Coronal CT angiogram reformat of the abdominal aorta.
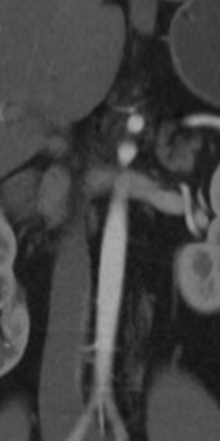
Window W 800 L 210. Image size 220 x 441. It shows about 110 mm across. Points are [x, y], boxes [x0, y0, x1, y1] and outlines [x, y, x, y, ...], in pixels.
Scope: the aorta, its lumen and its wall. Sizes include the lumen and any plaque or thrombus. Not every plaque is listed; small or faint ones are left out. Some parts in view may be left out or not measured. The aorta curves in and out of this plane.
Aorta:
Abdominal aorta [96, 196, 124, 375]: normal, greatest width here about 11 mm.
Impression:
Normal aorta here.